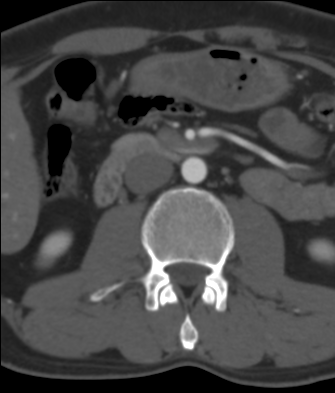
CT angiography of the abdomen, axial slice.
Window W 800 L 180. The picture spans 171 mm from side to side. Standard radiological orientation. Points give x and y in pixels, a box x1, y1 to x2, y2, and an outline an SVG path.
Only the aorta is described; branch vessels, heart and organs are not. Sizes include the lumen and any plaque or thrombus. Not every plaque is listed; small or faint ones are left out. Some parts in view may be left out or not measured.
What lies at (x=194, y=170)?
Patent lumen of the abdominal aorta.
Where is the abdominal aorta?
x1=183 y1=159 x2=205 y2=181.
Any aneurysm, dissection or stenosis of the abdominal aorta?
Unremarkable.
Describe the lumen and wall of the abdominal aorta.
Patent lumen: near 350 HU.
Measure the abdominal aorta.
About 12 mm across.